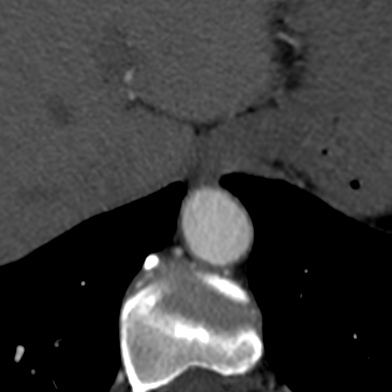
Transverse CT angiography image through the aorta.
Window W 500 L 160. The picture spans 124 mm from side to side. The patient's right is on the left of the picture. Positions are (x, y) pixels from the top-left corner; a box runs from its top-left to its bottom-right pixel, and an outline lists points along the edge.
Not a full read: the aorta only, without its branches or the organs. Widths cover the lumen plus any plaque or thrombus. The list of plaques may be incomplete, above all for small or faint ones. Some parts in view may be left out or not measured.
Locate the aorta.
Outline (203, 191) (225, 195) (245, 217) (247, 244) (231, 260) (210, 262) (190, 246) (184, 214) (188, 204).
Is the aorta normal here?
Single lumen, without aneurysm or stenosis.
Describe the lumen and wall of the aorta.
Patent lumen: near 230 HU.
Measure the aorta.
Measuring 24 by 19 mm.